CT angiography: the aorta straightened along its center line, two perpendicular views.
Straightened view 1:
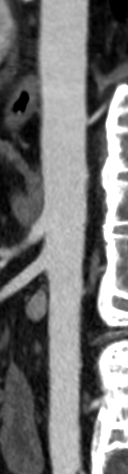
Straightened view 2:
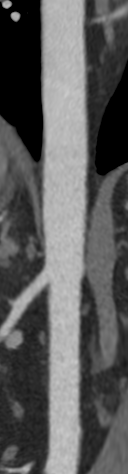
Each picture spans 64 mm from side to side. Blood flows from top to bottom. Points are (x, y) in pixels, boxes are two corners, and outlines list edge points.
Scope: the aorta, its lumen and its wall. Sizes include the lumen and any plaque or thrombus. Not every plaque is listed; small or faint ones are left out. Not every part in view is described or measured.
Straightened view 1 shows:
Aorta from the descending thoracic part to the abdominal part (36, 0)-(85, 473): normal, up to about 21 mm wide on this picture.
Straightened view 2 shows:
Aorta from the descending thoracic part to the abdominal part (43, 0)-(84, 473): unremarkable, up to about 19 mm wide on this picture.
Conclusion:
Normal aorta here.